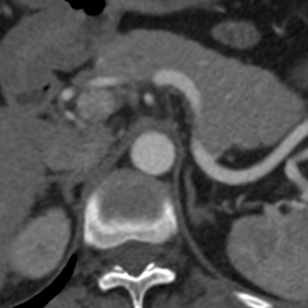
Transverse CT angiogram image through the aorta.
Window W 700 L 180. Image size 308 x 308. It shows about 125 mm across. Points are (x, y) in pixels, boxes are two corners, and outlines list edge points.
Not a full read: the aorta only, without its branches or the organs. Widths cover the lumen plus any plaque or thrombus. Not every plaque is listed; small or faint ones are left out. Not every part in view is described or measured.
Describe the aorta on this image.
Aorta (132, 132)-(172, 173): unremarkable, diameter about 17 mm.